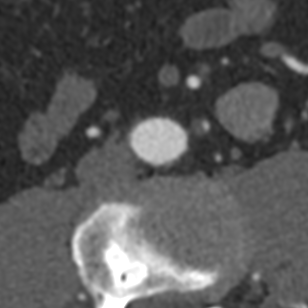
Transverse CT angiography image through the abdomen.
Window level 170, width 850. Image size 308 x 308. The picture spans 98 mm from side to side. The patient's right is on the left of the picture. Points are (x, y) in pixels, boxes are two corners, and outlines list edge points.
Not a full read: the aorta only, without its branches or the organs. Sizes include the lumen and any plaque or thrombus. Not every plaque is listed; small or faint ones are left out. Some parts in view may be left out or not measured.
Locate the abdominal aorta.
(131, 118)-(184, 163).
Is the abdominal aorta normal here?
No aneurysm, dissection or stenosis.
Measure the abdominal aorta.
Measuring 18 by 15 mm.
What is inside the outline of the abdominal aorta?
Patent lumen: near 380 HU.